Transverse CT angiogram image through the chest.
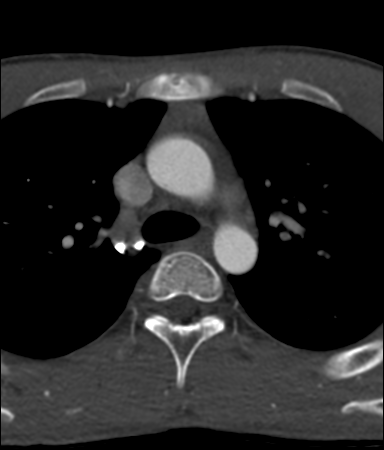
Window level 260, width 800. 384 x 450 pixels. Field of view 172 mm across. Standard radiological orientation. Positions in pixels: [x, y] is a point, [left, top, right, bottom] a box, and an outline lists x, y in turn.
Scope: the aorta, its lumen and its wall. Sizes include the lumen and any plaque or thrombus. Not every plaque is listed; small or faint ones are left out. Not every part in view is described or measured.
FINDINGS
Ascending aorta outline [165, 138, 185, 138, 197, 144, 206, 153, 212, 168, 212, 191, 206, 197, 176, 194, 160, 186, 150, 176, 147, 156, 150, 150]: unremarkable, about 24 mm wide, cut at a slant.
Descending aorta outline [222, 224, 239, 227, 254, 240, 255, 259, 243, 272, 226, 270, 215, 256, 213, 243, 216, 231]: normal, short axis about 18 mm (oblique cut).
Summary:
Normal aorta here.